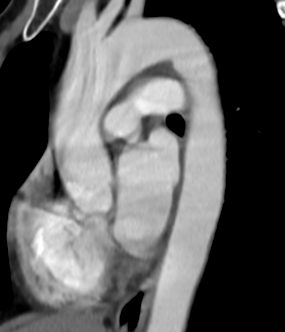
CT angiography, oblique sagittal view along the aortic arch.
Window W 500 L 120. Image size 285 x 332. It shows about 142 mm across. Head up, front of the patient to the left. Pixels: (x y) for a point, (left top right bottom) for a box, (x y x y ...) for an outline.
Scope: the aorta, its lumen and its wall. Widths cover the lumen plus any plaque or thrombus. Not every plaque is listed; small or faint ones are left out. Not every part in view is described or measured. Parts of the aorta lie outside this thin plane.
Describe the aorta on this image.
Aorta from the ascending part to the descending thoracic part outline (135 18 172 20 186 28 210 50 216 70 220 200 206 262 179 331 148 331 183 193 196 101 183 89 174 61 158 59 131 74 105 103 97 123 101 172 49 171 60 83 72 53): single lumen, without aneurysm or stenosis, greatest width here about 27 mm. Non-calcified plaque or thrombus: (211 59); (215 90).